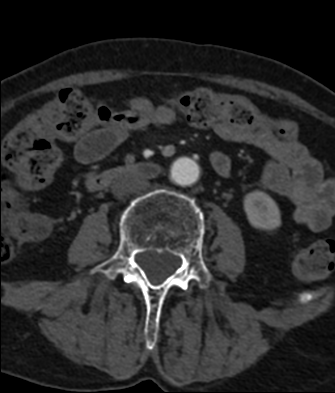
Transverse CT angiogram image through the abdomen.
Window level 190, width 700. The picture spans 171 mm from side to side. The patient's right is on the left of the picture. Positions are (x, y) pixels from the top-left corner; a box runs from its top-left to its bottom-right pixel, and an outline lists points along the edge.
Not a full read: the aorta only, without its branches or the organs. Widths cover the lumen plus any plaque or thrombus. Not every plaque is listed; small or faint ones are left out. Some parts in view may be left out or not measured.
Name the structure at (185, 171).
Contrast-filled lumen of the abdominal aorta.
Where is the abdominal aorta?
(172, 157)-(198, 184).
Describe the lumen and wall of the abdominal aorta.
Contrast-filled lumen: near 310 HU.
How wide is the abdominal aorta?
14 x 14 mm.
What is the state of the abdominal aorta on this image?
Single lumen, without aneurysm or stenosis.